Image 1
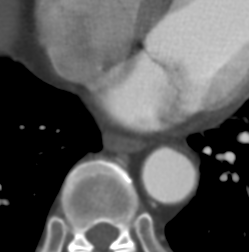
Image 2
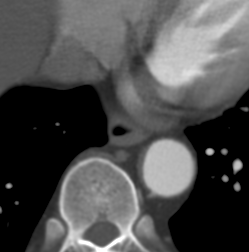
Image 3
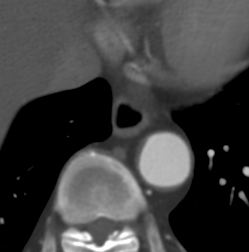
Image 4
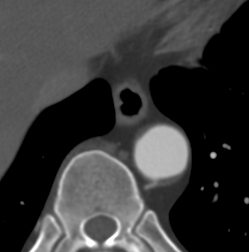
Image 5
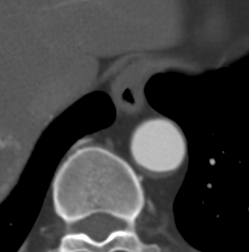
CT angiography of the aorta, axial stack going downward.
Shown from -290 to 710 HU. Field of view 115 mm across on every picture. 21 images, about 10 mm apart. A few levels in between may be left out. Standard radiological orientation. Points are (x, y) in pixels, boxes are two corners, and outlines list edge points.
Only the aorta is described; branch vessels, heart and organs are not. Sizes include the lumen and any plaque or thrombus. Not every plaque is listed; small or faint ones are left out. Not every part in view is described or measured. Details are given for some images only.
Image 1. Descending thoracic aorta (143, 144)-(197, 201): no aneurysm, dissection or stenosis, 27 x 25 mm. Non-calcified plaque or thrombus: (185, 152), along the left anterior wall.
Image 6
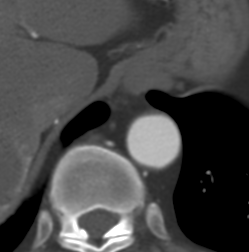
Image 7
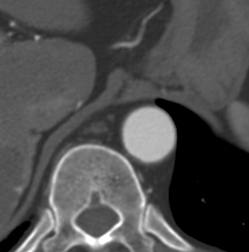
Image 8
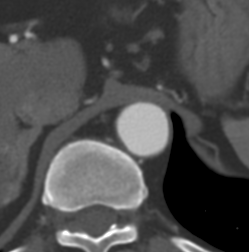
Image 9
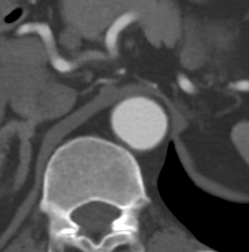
Image 7. Aorta (122, 108)-(174, 161): not aneurysmal, dissected or narrowed, diameter about 25 mm.
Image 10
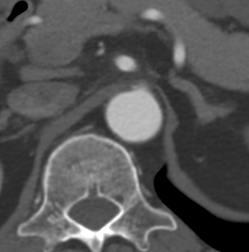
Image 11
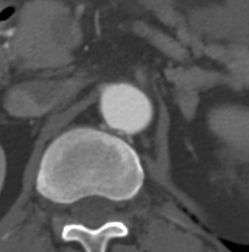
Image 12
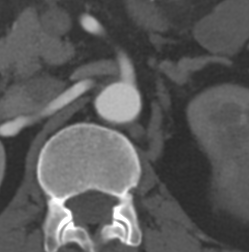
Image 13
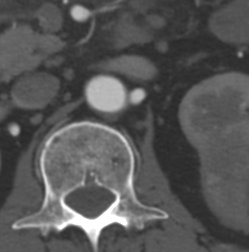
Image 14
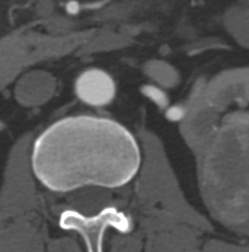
Image 12. Aorta (96, 82)-(139, 121): no aneurysm, dissection or stenosis, diameter about 20 mm.
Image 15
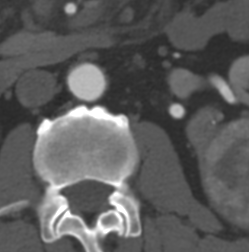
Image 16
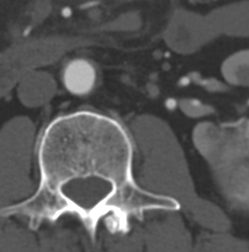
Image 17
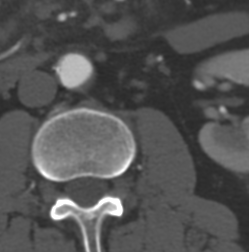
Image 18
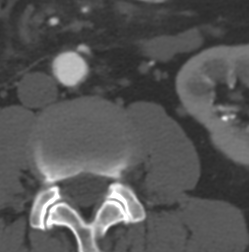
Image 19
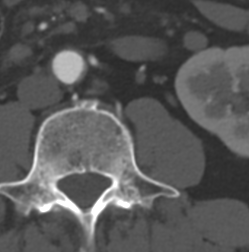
Image 17. Abdominal aorta (57, 54)-(95, 89): single lumen, without aneurysm or stenosis, 18 x 17 mm. Contrast-filled lumen: (74, 70). Non-calcified plaque or thrombus: (88, 82), on the left posterior side.
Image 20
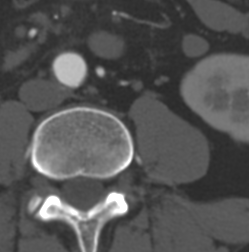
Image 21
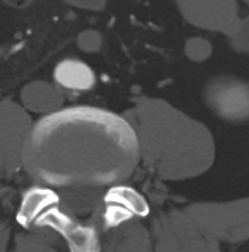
Image 20. Abdominal aorta (51, 52)-(86, 88): not aneurysmal, dissected or narrowed, 17 x 17 mm. Contrast-filled lumen: (69, 69).
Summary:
No aneurysm, dissection or stenosis on these images. Atherosclerosis, with non-calcified plaque or thrombus.